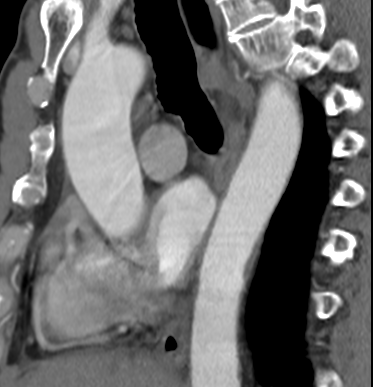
Oblique sagittal (candy-cane) CT angiography reformat of the thoracic aorta.
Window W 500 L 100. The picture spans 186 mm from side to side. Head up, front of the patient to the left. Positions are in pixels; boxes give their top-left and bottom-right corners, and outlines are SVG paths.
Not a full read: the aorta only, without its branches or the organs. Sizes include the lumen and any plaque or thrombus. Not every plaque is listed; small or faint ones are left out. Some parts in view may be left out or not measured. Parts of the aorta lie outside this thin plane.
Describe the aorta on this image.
[{"segment": "aorta from the ascending part to the arch", "location": "x1=62 y1=35 x2=145 y2=197", "finding": "borderline calibre in the ascending part; not dissected or narrowed", "size": "greatest width here about 35 mm"},
{"segment": "aorta from the descending thoracic part to the diaphragm", "location": "outline M275 80L295 106L300 136L293 164L258 236L256 253L252 255L238 297L235 346L239 386H192L194 311L204 250L239 158L250 141L263 89Z", "finding": "not aneurysmal, dissected or narrowed", "size": "greatest width here about 25 mm", "non-calcified plaque or thrombus": "(x=247, y=267)"}]